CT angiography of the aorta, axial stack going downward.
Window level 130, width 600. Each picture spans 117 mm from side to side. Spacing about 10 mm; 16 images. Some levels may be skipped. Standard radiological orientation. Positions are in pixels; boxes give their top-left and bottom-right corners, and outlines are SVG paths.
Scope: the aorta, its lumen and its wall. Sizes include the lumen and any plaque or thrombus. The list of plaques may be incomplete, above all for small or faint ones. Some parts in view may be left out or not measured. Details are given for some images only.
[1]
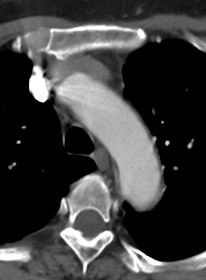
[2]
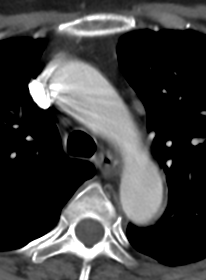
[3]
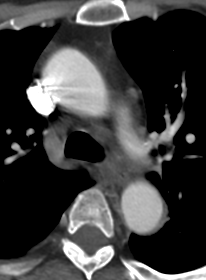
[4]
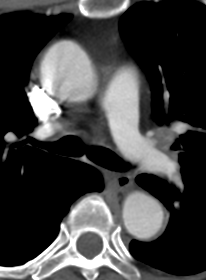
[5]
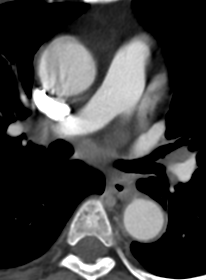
Image 1. Aortic arch outline M75 72L86 74L118 97L135 115L147 134L148 140L153 145L157 163L158 184L154 196L144 205H135L129 197L123 195L119 179V168L109 149L87 127L71 106L58 96L59 86Z: no aneurysm, dissection or stenosis, cut lengthwise, about 24 mm wide.
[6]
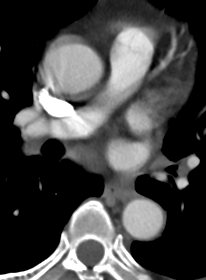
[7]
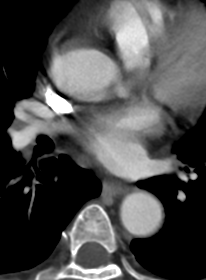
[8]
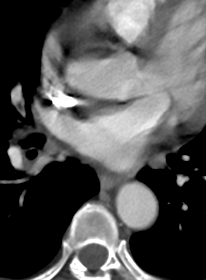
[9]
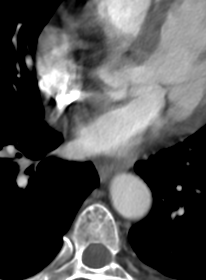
Image 9. Descending thoracic aorta x1=111 y1=174 x2=149 y2=217: no aneurysm, dissection or stenosis, about 21 mm wide, cut at a slant.
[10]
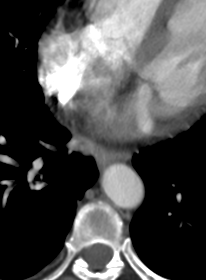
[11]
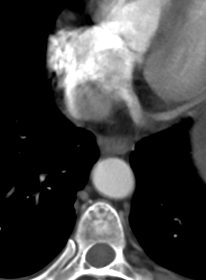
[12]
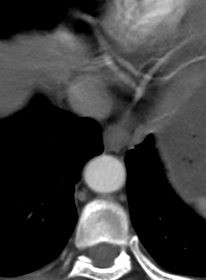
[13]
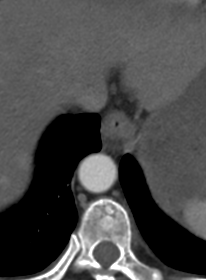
Image 13. Aorta x1=79 y1=155 x2=115 y2=192: not aneurysmal, dissected or narrowed, measuring 22 by 21 mm.
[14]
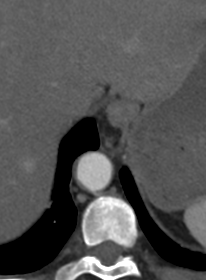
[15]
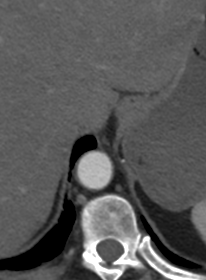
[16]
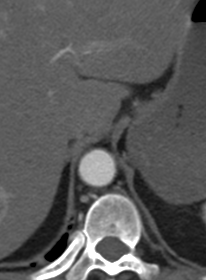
Image 15. Aorta x1=78 y1=152 x2=110 y2=188: not aneurysmal, dissected or narrowed, measuring 21 by 19 mm.
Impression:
Borderline calibre of the proximal ascending aorta, seen on image 6. No dissection or stenosis on these images. Atherosclerosis, with non-calcified plaque or thrombus.